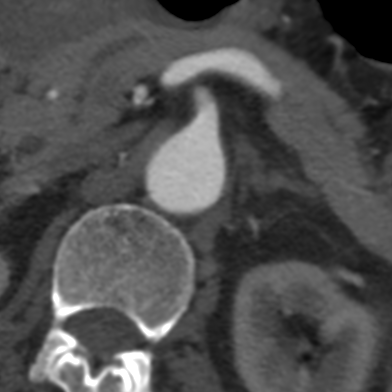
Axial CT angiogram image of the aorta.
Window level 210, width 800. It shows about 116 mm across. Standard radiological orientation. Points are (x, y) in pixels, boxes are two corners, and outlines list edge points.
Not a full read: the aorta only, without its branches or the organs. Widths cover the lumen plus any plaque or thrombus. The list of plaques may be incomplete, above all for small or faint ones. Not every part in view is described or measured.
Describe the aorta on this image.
Aorta outline (187, 127) (210, 129) (217, 136) (224, 159) (224, 180) (217, 198) (206, 207) (169, 210) (150, 195) (148, 166) (159, 148): not aneurysmal, dissected or narrowed, diameter about 24 mm. Contrast-filled lumen: near 370 HU.